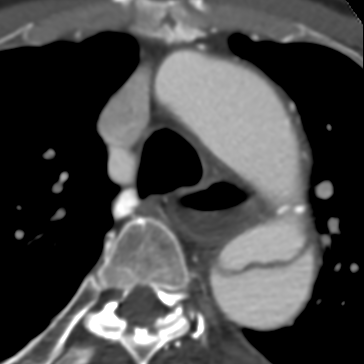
CT angiogram of the upper chest, axial slice.
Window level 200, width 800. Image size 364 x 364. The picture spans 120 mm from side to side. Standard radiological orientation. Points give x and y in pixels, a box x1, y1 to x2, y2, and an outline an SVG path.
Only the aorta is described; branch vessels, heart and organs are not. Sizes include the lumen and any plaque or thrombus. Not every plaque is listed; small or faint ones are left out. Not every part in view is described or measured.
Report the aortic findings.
Aortic arch outline M203 60L231 62L282 91L294 105L310 150V171L298 186V198L312 224V274L306 298L273 327L235 321L214 294L212 273L220 264V253L239 234L258 226L271 203L170 108V99Z: partly dissected, cut lengthwise, about 30 mm wide. True lumen: (x=236, y=116). False lumen: outline M307 252L312 255V274L306 298L283 323L273 327L243 325L218 304L212 273L227 277L257 269L288 267Z, near 350 HU. Non-calcified plaque or thrombus: outline M278 91L292 101L298 126L310 150V171L302 181L297 180V137L277 98Z; outline M301 215L312 224L311 250L303 249Z.